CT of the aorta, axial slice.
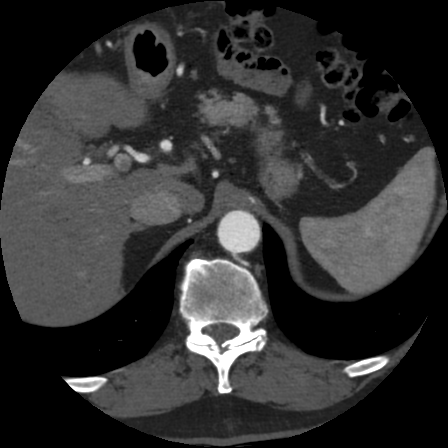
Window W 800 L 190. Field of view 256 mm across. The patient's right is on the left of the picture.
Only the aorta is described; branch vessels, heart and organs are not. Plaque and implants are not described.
Arterial phase. The aortic blood measures about 420 HU.